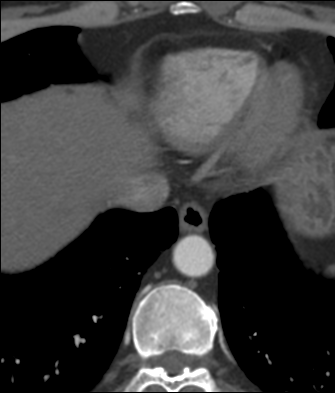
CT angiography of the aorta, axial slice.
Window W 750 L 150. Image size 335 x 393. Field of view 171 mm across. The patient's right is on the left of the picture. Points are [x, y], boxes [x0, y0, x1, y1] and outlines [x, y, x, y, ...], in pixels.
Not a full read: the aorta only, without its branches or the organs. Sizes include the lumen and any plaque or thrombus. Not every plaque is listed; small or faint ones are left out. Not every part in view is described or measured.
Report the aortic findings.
Aorta [174, 236, 211, 275]: not aneurysmal, dissected or narrowed, measuring 21 by 19 mm. Contrast-filled lumen: near 320 HU.